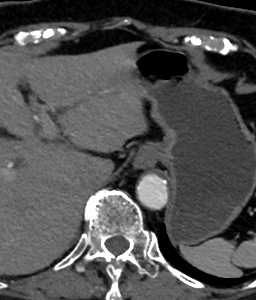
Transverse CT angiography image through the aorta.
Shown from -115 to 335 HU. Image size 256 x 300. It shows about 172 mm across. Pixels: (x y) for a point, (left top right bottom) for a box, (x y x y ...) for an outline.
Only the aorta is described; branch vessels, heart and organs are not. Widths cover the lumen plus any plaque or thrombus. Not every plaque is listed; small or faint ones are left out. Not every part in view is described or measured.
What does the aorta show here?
[{"segment": "aorta", "location": "(136 171 167 208)", "finding": "no aneurysm, dissection or stenosis", "size": "measuring 26 by 21 mm", "patent lumen": "(153 193)", "wall calcification": "(164 181), on the left anterior side"}]